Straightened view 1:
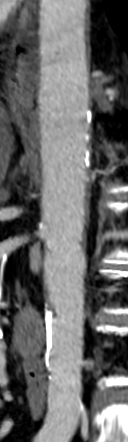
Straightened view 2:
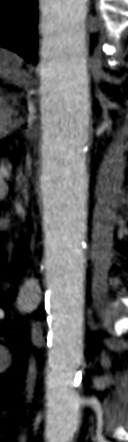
Straightened (curved planar) CT angiogram reformats of the aorta in two planes at right angles.
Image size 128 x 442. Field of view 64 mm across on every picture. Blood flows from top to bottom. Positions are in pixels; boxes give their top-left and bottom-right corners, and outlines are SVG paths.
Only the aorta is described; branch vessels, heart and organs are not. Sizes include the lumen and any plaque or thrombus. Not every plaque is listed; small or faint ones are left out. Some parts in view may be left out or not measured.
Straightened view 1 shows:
Aorta from the descending thoracic part to the abdominal part outline M41 0L88 2L85 63L92 98L87 106L92 111L86 129L91 131L85 171L89 212L81 286L79 390L83 405L70 441L42 429L49 410V384L38 103Z: no aneurysm, dissection or stenosis, greatest width here about 25 mm. Wall calcification: (x=41, y=225); (x=48, y=318); (x=86, y=137); (x=87, y=162); (x=89, y=116).
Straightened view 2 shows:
Aorta from the descending thoracic part to the abdominal part outline M41 0L90 3L86 6L90 30L85 47L91 143L85 167L84 238L88 245L83 253L81 309L83 411L72 441H50L46 436L48 326L46 271L40 269L46 250L42 198L36 185L43 135Z: single lumen, without aneurysm or stenosis, up to about 24 mm wide on this picture. Non-calcified wall material: (x=78, y=389). Wall calcification: (x=47, y=304); (x=49, y=339); (x=78, y=378).
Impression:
No aneurysm, dissection or stenosis here. Atherosclerosis, with calcified plaque and non-calcified plaque or thrombus.